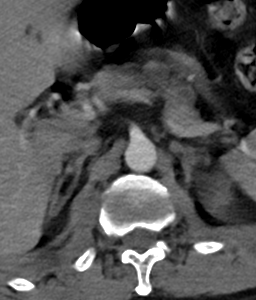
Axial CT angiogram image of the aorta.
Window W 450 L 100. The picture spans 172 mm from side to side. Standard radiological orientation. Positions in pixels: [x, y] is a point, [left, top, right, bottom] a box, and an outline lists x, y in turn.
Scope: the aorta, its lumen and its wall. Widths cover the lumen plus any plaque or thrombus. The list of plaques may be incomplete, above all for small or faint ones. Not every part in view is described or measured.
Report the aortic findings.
[{"segment": "aorta", "location": "outline [134, 133, 141, 133, 154, 146, 156, 152, 155, 162, 145, 171, 136, 171, 126, 161, 126, 150, 130, 138]", "finding": "not aneurysmal, dissected or narrowed", "size": "short axis about 20 mm (oblique cut)"}]